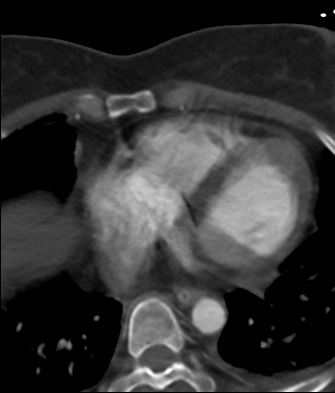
CT angiogram of the chest, axial slice.
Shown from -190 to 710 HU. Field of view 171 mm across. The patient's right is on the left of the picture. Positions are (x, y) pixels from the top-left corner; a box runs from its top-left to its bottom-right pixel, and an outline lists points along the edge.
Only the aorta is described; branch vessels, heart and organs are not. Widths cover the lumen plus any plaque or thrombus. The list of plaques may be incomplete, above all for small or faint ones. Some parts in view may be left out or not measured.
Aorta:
Descending aorta outline (202, 299) (214, 300) (223, 309) (222, 325) (212, 332) (203, 332) (193, 323) (193, 310): unremarkable, diameter about 17 mm. Lumen: near 420 HU.
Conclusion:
Normal aorta here.